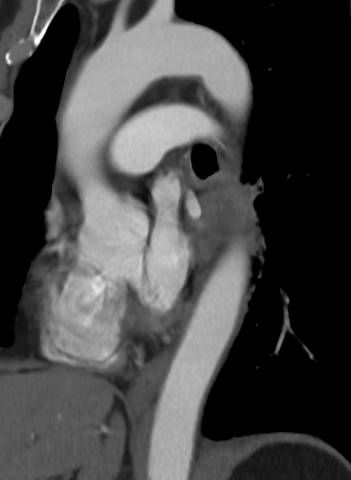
Oblique sagittal (candy-cane) CT angiogram reformat of the thoracic aorta.
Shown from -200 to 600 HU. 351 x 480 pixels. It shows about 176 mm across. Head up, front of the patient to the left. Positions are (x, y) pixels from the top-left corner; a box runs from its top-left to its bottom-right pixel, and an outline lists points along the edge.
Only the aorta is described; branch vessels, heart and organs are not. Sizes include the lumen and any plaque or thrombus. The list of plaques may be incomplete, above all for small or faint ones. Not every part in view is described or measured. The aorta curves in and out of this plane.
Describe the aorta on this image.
Aorta from the ascending part to the descending thoracic part outline (169, 16) (172, 23) (206, 28) (228, 44) (247, 76) (245, 104) (240, 110) (227, 107) (202, 75) (151, 80) (97, 144) (95, 170) (113, 194) (96, 210) (79, 210) (80, 183) (62, 136) (78, 76) (107, 38): single lumen, without dissection or stenosis; this cut does not show the true width, only partly in this plane.
Aorta from the descending thoracic part to the diaphragm outline (237, 249) (249, 261) (245, 264) (249, 270) (242, 277) (240, 318) (199, 402) (186, 479) (150, 479) (156, 411) (190, 325) (192, 308) (210, 279) (206, 277) (211, 266): no aneurysm, dissection or stenosis, greatest width here about 22 mm. Non-calcified wall material: (212, 269).